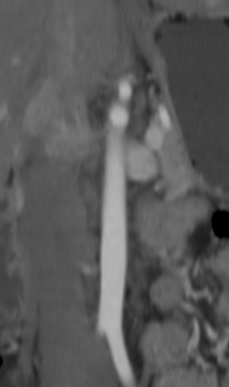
Coronal CT angiography reformat of the abdominal aorta.
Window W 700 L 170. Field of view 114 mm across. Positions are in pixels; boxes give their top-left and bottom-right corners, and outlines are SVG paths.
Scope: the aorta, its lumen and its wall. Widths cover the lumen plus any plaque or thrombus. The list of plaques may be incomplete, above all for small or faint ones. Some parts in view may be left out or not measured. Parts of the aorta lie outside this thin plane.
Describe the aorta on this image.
Abdominal aorta x1=100 y1=148 x2=124 y2=337: normal, greatest width here about 12 mm.